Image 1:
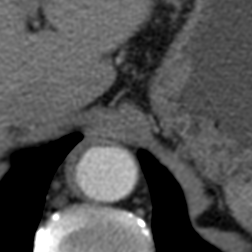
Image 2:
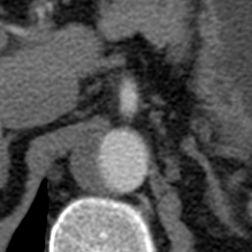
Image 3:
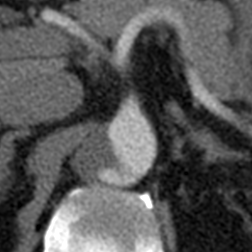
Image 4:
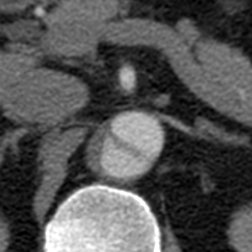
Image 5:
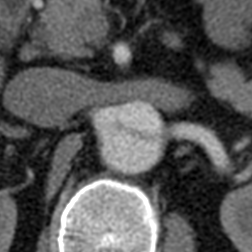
CT angiography of the aorta, axial stack going downward.
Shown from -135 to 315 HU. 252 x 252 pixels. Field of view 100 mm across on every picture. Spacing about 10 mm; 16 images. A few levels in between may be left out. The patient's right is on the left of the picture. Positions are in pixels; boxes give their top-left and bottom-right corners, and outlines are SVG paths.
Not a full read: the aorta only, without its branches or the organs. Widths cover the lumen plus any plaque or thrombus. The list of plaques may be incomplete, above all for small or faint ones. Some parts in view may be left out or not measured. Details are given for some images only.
Image 4. Aorta outline M124 112H144L153 116L160 127V140L155 156L143 172L122 181H109L91 167L88 146L98 131L107 128Z: dissection, with two lumens, measuring 32 by 24 mm. True lumen: (x=137, y=131), on the left anterior side. False lumen: (x=119, y=162), on the posterior side, about 170 HU. Non-calcified wall material: (x=95, y=150), on the right side.
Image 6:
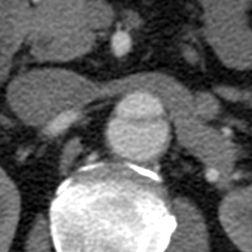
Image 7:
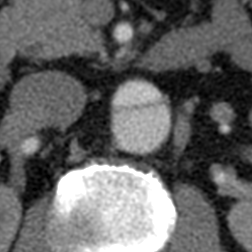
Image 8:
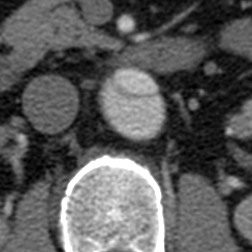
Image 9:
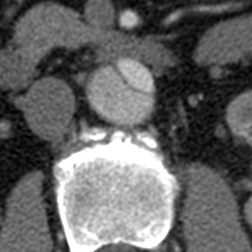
Image 7. Abdominal aorta outline M129 80L151 84L161 94L170 115L166 137L149 152L121 149L113 133V96Z: dissection, 30 x 23 mm. True lumen: (x=135, y=93), along the anterior wall. False lumen: (x=140, y=130), along the posterior wall, near 170 HU.
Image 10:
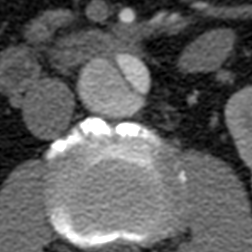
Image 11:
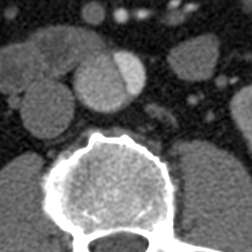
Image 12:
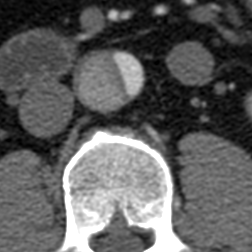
Image 11. Abdominal aorta outline M117 52L130 53L139 60L144 72L143 86L135 95L127 96L114 110H95L78 93V74L86 62H92L98 57H109Z: dissection, 28 x 21 mm. True lumen: (x=131, y=70), along the left anterior wall. False lumen: (x=102, y=89), on the right posterior side, near 110 HU.
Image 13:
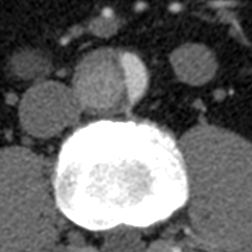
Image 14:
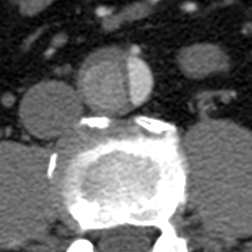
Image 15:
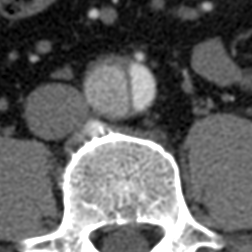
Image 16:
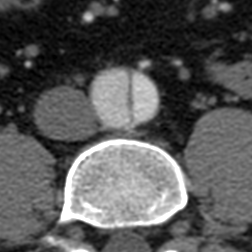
Image 16. Abdominal aorta outline M112 69L141 72L153 82L158 104L151 118L136 125H105L102 122L93 108L91 91L96 78L105 70Z: dissection, with two lumens, 28 x 23 mm. True lumen: (x=144, y=98), along the left wall. False lumen: (x=111, y=97), along the right wall, near 170 HU.
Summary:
Dissection of the aorta, seen from images 2 to 16, widest on image 14 (short axis about 26 mm). Non-calcified plaque or thrombus.